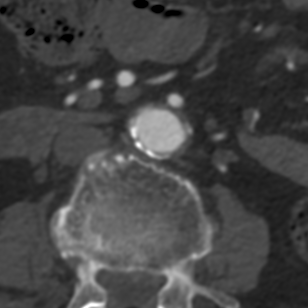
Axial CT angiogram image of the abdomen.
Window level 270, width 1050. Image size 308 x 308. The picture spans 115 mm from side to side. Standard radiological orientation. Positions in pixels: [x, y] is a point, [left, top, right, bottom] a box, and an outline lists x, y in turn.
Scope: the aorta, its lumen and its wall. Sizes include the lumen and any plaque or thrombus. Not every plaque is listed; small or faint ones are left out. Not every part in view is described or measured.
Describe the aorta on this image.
Abdominal aorta [130, 102, 192, 158]: no aneurysm, dissection or stenosis, measuring 24 by 21 mm. Contrast-filled lumen: outline [146, 109, 176, 116, 185, 134, 176, 149, 163, 153, 140, 136, 141, 125, 136, 118]. Non-calcified wall material: outline [143, 103, 159, 103, 172, 109, 177, 107, 190, 120, 190, 124, 179, 119, 175, 113, 154, 108, 146, 108, 132, 115, 131, 112], along the anterior wall, near 100 HU. Wall calcification: [133, 131], along the right wall; [138, 144], on the right posterior side.